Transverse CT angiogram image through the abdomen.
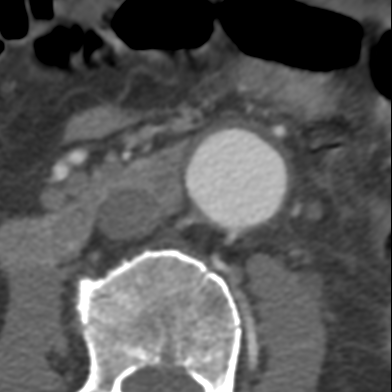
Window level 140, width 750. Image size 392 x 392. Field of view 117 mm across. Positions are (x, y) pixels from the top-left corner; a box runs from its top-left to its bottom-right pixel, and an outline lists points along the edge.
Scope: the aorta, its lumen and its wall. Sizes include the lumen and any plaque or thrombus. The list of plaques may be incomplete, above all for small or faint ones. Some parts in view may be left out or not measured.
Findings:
Abdominal aorta (186, 117)-(295, 230): aneurysmal, 33 x 32 mm. Lumen: outline (234, 128) (246, 130) (265, 142) (277, 152) (286, 170) (286, 189) (277, 209) (263, 221) (238, 230) (213, 221) (190, 196) (186, 185) (188, 165) (204, 140), about 300 HU. Non-calcified plaque or thrombus: (263, 133), on the left anterior side.
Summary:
Aneurysm of the abdominal aorta. Non-calcified plaque or thrombus.